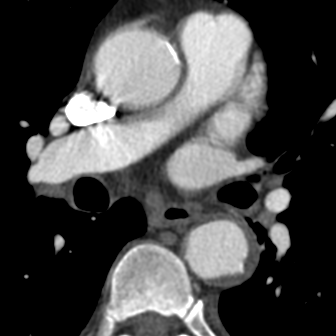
Axial CT angiography image of the chest.
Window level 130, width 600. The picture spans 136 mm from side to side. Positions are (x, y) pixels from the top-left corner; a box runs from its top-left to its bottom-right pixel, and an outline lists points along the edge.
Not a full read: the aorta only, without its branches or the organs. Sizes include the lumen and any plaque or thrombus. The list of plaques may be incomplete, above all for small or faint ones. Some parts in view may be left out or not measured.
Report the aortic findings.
[{"segment": "proximal ascending aorta", "location": "(95, 30)-(179, 102)", "finding": "no aneurysm, dissection or stenosis", "size": "about 32 mm across"},
{"segment": "descending aorta", "location": "(182, 212)-(255, 286)", "finding": "non-enhancing wall thickening beside the lumen", "size": "measuring 31 by 30 mm", "contrast-filled lumen": "(216, 248), taking 60% of the vessel's area, about 290 HU", "wall thickening": "(228, 279), around most of the circumference"}]